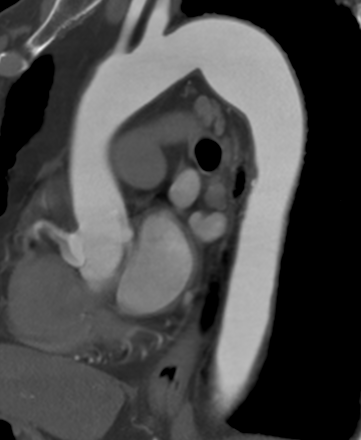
CT angiogram, oblique sagittal view along the aortic arch.
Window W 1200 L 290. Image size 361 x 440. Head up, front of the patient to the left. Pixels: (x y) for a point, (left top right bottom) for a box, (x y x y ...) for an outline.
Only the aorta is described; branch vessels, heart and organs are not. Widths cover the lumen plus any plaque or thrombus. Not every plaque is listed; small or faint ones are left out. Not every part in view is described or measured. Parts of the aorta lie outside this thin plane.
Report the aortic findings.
Aorta from the ascending part to the arch outline (149 27 158 28 161 34 174 34 178 30 186 71 116 123 102 147 97 149 76 147 82 104 99 69 120 49 121 54 130 54 138 48): single lumen, without aneurysm or stenosis.
Aorta from the arch to the descending thoracic part outline (233 16 259 30 283 56 299 100 301 125 255 135 248 116 239 107 219 97 203 82 198 69 185 67 179 29 192 22 224 20): aneurysm.
Descending thoracic aorta outline (292 126 301 126 299 159 281 214 266 321 243 382 231 393 231 398 227 395 225 400 219 386 219 345 242 227 254 189 252 181 258 179 254 134): not aneurysmal, dissected or narrowed.